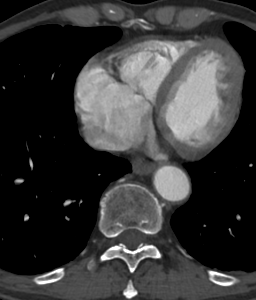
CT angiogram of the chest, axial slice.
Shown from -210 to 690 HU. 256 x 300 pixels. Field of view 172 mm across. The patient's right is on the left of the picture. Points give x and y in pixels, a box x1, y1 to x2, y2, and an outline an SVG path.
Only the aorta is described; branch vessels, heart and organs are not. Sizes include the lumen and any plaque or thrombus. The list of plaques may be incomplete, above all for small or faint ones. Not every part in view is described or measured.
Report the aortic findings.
Descending aorta outline M165 166L174 167L180 170L186 178L188 189L186 194L180 199L165 198L156 188L155 176L157 172Z: not aneurysmal, dissected or narrowed, 25 x 21 mm. Lumen: near 420 HU.